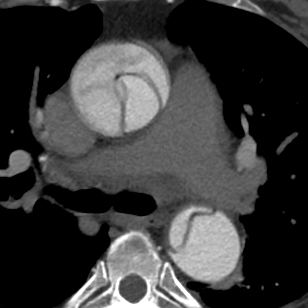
Axial CT angiogram image of the chest.
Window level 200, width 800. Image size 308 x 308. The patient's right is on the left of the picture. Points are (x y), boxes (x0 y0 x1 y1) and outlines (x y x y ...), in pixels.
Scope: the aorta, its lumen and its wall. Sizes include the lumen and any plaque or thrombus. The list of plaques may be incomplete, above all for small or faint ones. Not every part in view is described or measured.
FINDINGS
Ascending aorta (71 44 169 136): dissected, with a true and a false lumen. True lumen: (138 101), on the left posterior side. False lumen: (96 92), near 320 HU.
Descending aorta (169 205 240 288): dissection, with two lumens. True lumen: (179 227), on the right anterior side, near 370 HU. False lumen: outline (218 210 234 226 240 242 240 253 235 267 220 281 202 281 181 270 170 257 169 252 176 252 173 249 188 234 188 227 194 216 205 213 213 214), about 390 HU. Non-calcified wall material: (229 279), on the left posterior side, near 110 HU.
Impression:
Dissection of the ascending aorta and descending aorta. The ascending aorta is involved: Stanford type A.